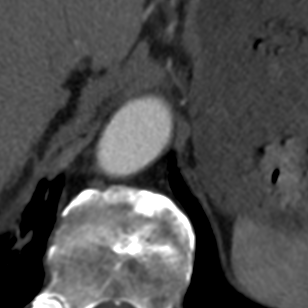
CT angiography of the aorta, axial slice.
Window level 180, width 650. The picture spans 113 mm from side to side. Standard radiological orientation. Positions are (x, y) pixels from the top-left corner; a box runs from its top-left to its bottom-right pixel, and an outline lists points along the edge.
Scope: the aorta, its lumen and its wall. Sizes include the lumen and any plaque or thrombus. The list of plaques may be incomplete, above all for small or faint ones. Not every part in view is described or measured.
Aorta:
Aorta (97, 97)-(171, 175): not aneurysmal, dissected or narrowed, about 22 mm wide, cut at a slant.
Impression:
No aneurysm, dissection or stenosis here.